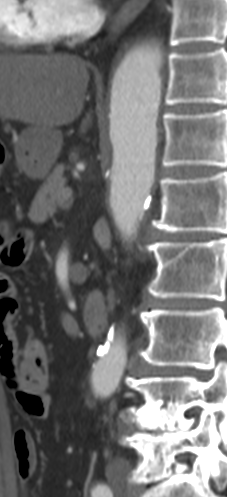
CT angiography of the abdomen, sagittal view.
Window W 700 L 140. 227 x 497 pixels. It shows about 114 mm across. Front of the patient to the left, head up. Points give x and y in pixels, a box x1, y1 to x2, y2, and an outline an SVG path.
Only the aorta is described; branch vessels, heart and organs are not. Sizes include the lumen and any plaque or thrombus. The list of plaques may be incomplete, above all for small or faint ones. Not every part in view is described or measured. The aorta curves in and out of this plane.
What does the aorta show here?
[{"segment": "aorta from the diaphragm to the abdominal part", "location": "outline M140 33H150L148 37L160 48L164 63L163 89L155 123L160 142L146 219L136 236L126 239L118 234L120 230L110 211V180L105 176L113 159L109 139L112 89L109 81L113 79L112 68L119 53Z", "finding": "no aneurysm, dissection or stenosis", "size": "up to about 25 mm wide on this picture", "non-calcified wall material": "outline M141 33H147L151 41L145 45L132 47L113 71L112 68L124 46Z", "wall calcification": "(x=147, y=202)"},
{"segment": "abdominal aorta", "location": "outline M110 333L124 336L128 354L117 387L111 394L101 397L96 395L89 380L92 375V365L96 359L97 345L104 343Z", "finding": "no aneurysm, dissection or stenosis", "size": "greatest width here about 16 mm", "wall calcification": "(x=100, y=350)"}]